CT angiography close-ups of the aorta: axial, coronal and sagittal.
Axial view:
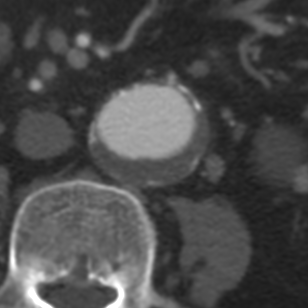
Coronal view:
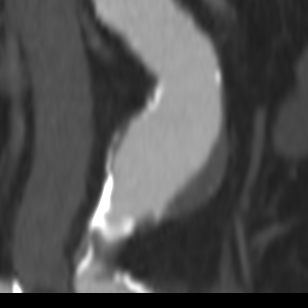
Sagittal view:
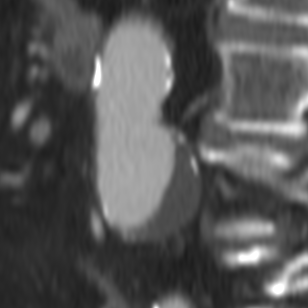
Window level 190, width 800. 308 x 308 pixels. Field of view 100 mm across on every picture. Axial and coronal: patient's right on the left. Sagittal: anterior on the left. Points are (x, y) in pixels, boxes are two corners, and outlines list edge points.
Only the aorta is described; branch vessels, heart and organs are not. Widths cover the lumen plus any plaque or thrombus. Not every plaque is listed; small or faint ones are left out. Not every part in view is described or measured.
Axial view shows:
Abdominal aorta (88, 84)-(209, 186): aneurysmal, measuring 40 by 33 mm. Lumen: outline (164, 85) (179, 94) (190, 107) (192, 126) (188, 139) (178, 149) (157, 157) (132, 157) (111, 149) (98, 127) (105, 107) (113, 99) (123, 99) (137, 86) (161, 88), on the anterior side. Non-calcified wall material: outline (201, 112) (209, 122) (207, 146) (192, 153) (184, 165) (185, 175) (173, 182) (161, 184) (159, 180) (146, 180) (138, 184) (107, 172) (92, 155) (92, 149) (104, 140) (117, 154) (132, 158) (165, 156) (189, 139) (193, 114), along the posterior wall.
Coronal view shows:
Abdominal aorta outline (96, 0) (172, 0) (178, 13) (191, 21) (146, 63) (122, 29) (97, 21): no aneurysm, dissection or stenosis, cut off-center by this plane.
Abdominal aorta (86, 22)-(227, 236): aneurysm, up to about 35 mm wide on this picture. Lumen: (159, 157). Non-calcified wall material: (120, 136); (199, 187). Calcified plaque: (105, 199); (127, 227); (157, 96).
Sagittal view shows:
Abdominal aorta (103, 24)-(170, 64): not aneurysmal, dissected or narrowed, only partly in this plane.
Abdominal aorta (91, 56)-(199, 240): aneurysm, up to about 32 mm wide on this picture. Lumen: (134, 162). Non-calcified wall material: (176, 202). Calcified plaque: (97, 77); (167, 60).
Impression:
Aneurysm of the abdominal aorta. Calcified and non-calcified wall material.